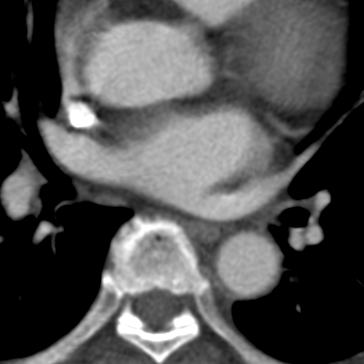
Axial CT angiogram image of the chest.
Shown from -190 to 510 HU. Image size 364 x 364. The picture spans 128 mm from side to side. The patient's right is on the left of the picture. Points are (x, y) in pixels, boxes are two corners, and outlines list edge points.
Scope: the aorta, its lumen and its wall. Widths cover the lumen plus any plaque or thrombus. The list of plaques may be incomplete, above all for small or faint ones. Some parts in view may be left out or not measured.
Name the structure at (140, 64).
Contrast-filled lumen of the ascending aorta.
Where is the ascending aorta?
(86, 22)-(208, 105).
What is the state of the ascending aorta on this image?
No aneurysm, dissection or stenosis.
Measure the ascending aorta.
Short axis about 30 mm (oblique cut).
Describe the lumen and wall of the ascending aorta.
Contrast-filled lumen: near 300 HU.
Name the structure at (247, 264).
Contrast-filled lumen of the descending aorta.
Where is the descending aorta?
(217, 233)-(277, 294).
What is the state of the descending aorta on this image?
Single lumen, without aneurysm or stenosis.
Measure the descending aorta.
Diameter about 21 mm.
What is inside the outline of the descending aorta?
Contrast-filled lumen: about 270 HU.